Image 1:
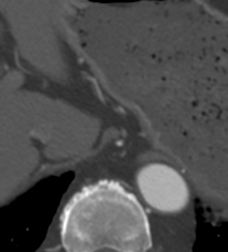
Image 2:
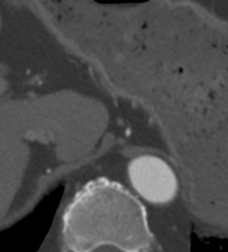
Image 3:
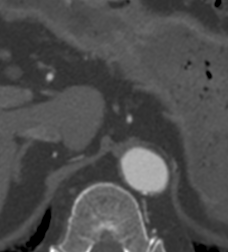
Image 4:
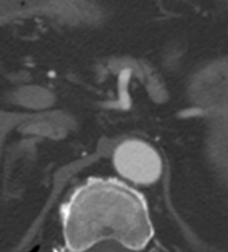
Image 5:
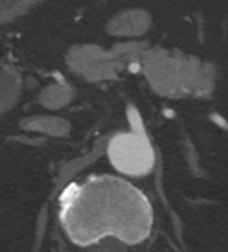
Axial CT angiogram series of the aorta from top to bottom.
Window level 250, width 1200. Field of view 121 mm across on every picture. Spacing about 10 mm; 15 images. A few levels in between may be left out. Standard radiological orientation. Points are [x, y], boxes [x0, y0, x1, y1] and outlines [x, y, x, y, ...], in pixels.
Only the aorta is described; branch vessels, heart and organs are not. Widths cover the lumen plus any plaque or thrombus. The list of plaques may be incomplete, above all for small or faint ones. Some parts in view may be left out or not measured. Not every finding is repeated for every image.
Image 3. Aorta [123, 149, 165, 194]: not aneurysmal, dissected or narrowed, about 20 mm wide, cut at a slant.
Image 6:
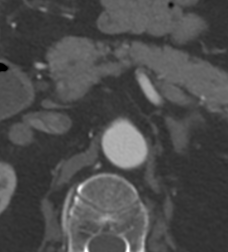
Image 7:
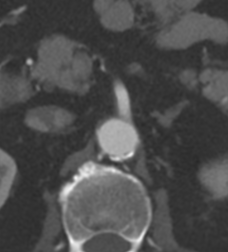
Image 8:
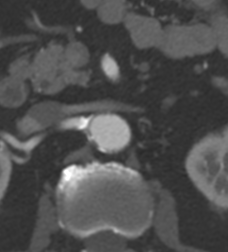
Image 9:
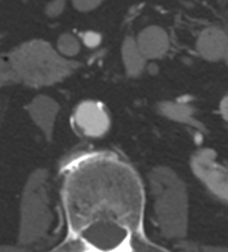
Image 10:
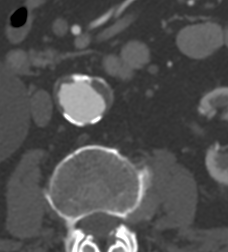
Image 10. Abdominal aorta [53, 74, 112, 126]: aneurysmal dilatation, short axis about 28 mm (oblique cut). Lumen: [81, 101]. Non-calcified wall material: [56, 99], on the right side; [103, 91], on the left side. Wall calcification: [68, 117], on the right posterior side; [85, 77], along the anterior wall; [96, 119], along the left posterior wall.
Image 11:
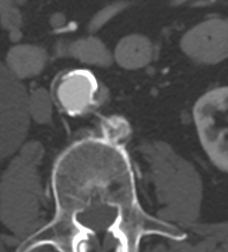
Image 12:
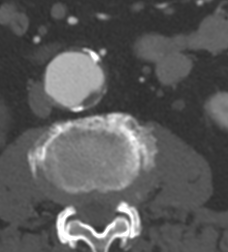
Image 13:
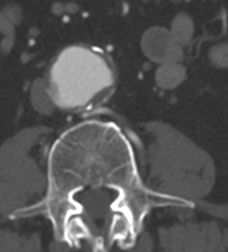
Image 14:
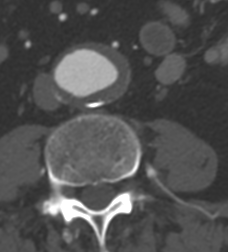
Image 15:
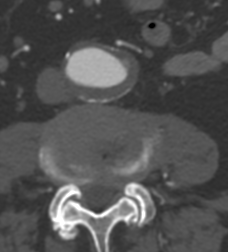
Image 14. Abdominal aorta [55, 43, 129, 108]: aneurysm, measuring 41 by 34 mm. Lumen: [93, 72]. Non-calcified wall material: [123, 71], along the left wall. Wall calcification: [93, 105], on the posterior side.
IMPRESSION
Aneurysm of the abdominal aorta, seen from images 10 to 15, widest on image 14 (short axis about 34 mm). Calcified and non-calcified wall material.